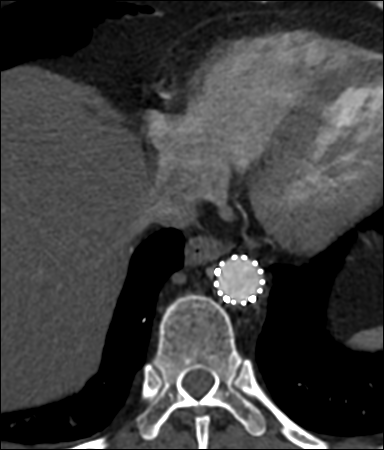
CT angiogram of the chest, axial slice.
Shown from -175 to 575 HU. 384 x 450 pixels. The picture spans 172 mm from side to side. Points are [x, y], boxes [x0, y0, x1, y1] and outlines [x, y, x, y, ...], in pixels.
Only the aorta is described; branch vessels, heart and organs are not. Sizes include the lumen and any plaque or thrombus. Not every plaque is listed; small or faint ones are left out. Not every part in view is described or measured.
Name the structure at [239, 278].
Patent lumen of the descending aorta.
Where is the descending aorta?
Outline [229, 260, 248, 260, 257, 269, 260, 273, 260, 290, 257, 293, 246, 299, 234, 300, 219, 288, 222, 264].
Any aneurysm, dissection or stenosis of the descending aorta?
Not aneurysmal, dissected or narrowed.
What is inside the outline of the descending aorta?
Patent lumen: near 330 HU. Bright stent struts ring the lumen.
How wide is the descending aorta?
20 x 18 mm.